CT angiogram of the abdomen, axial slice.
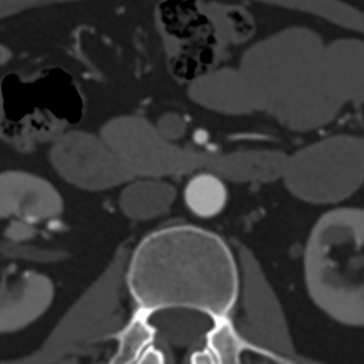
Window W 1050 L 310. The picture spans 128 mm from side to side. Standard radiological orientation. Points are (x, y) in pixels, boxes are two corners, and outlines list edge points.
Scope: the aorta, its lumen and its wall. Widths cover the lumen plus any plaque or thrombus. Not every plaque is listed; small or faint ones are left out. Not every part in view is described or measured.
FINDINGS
Abdominal aorta outline (198, 174) (215, 176) (225, 188) (225, 202) (213, 215) (198, 215) (184, 198) (188, 182): single lumen, without aneurysm or stenosis, 15 x 14 mm.
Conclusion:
No aneurysm, dissection or stenosis here.